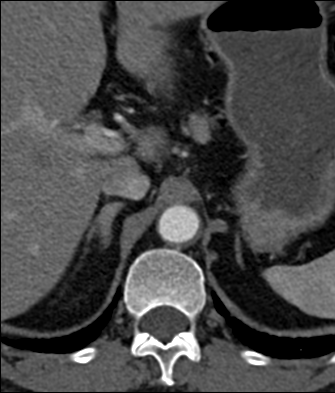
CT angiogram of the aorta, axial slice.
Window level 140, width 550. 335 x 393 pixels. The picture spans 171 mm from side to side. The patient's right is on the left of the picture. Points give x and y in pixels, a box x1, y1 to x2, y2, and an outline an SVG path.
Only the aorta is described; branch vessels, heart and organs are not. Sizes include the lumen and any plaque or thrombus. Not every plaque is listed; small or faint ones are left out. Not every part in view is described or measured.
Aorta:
Aorta x1=159 y1=204 x2=198 y2=241: not aneurysmal, dissected or narrowed, diameter about 20 mm.
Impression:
No aneurysm, dissection or stenosis here.